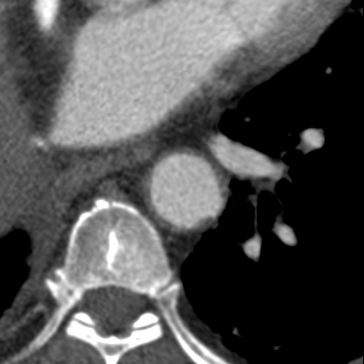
Axial CT angiography image of the chest.
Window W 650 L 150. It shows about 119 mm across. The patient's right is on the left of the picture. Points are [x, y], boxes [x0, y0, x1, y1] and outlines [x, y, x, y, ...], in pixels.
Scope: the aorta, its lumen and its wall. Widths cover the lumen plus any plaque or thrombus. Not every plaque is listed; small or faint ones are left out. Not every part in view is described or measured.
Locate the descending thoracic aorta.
[145, 150, 228, 233].
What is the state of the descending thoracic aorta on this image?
No aneurysm, dissection or stenosis.
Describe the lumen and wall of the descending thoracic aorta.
Lumen: outline [174, 154, 186, 154, 203, 161, 215, 179, 219, 195, 219, 205, 212, 207, 209, 215, 192, 217, 184, 225, 163, 217, 151, 196, 155, 168], near 270 HU. Non-calcified wall material: [168, 224], on the right posterior side; [206, 222], on the left posterior side; [221, 182], along the left anterior wall.
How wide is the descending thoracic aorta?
Measuring 27 by 27 mm.